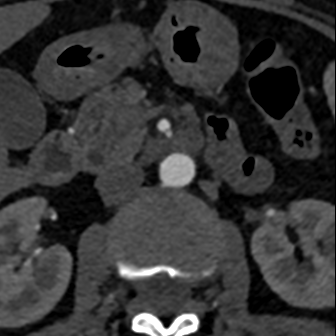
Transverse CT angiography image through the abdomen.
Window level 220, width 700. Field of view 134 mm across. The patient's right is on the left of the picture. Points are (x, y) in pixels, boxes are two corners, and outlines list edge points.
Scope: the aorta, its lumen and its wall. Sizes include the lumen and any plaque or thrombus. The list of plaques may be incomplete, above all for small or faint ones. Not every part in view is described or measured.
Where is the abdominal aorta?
Outline (173, 154) (187, 156) (193, 164) (192, 176) (182, 185) (167, 184) (161, 177) (161, 164).
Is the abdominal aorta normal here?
Single lumen, without aneurysm or stenosis.
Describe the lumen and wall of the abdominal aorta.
Contrast-filled lumen: about 320 HU.
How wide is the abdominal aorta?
Diameter about 13 mm.